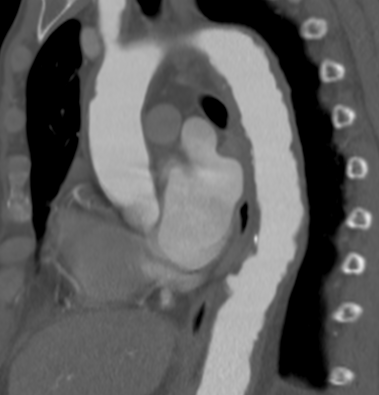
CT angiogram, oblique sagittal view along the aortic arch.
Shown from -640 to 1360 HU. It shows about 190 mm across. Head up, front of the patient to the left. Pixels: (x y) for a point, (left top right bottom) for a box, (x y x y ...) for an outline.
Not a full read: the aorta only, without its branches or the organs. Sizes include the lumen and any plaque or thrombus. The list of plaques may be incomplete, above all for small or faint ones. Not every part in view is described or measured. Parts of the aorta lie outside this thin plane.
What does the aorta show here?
Aorta from the ascending part to the diaphragm (81 24 307 394): no aneurysm, dissection or stenosis, up to about 30 mm wide on this picture. Non-calcified plaque or thrombus: (89 89); (256 356); (274 68).